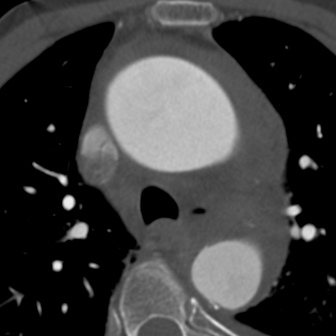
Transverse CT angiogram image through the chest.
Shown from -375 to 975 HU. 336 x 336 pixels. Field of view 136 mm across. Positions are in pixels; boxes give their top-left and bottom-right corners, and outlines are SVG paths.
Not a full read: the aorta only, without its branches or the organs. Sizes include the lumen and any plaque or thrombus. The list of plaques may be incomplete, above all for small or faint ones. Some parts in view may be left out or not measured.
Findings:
Ascending aorta x1=104 y1=55 x2=238 y2=172: aneurysmal, short axis about 46 mm (oblique cut). Lumen: near 600 HU.
Descending aorta x1=190 y1=239 x2=262 y2=311: no aneurysm, dissection or stenosis, about 30 mm across. Lumen: about 490 HU.
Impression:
Aneurysm of the ascending aorta.